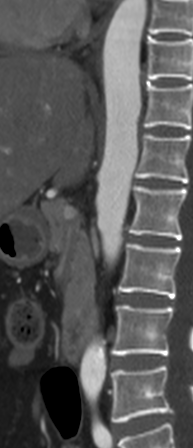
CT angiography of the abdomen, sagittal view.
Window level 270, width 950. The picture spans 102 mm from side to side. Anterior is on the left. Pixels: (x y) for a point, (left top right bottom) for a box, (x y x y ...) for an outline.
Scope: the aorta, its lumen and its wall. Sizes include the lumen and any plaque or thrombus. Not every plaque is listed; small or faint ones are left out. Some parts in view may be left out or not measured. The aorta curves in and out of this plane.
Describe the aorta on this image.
Aorta from the descending thoracic part to the abdominal part (96 0 145 258): not aneurysmal, dissected or narrowed, up to about 20 mm wide on this picture.
Abdominal aorta (80 339 106 400): single lumen, without aneurysm or stenosis, greatest width here about 13 mm. Wall calcification: (100 351).